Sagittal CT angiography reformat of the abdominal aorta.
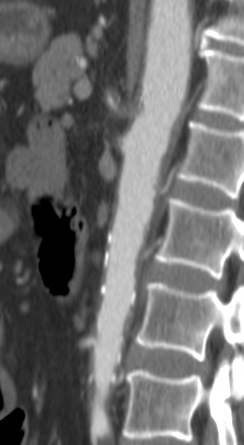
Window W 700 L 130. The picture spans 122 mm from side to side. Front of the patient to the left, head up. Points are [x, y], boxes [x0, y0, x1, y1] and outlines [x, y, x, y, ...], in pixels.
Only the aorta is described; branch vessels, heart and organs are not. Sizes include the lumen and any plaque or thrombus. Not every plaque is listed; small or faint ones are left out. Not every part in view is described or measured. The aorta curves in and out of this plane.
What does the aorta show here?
Aorta from the descending thoracic part to the abdominal part outline [151, 0, 193, 0, 189, 84, 145, 239, 137, 299, 97, 302, 121, 149, 135, 122, 145, 73]: no aneurysm, dissection or stenosis, greatest width here about 24 mm. Non-calcified plaque or thrombus: outline [142, 246, 144, 247, 143, 257, 139, 280, 136, 282, 135, 261]; [144, 60]; outline [178, 115, 181, 116, 182, 122, 179, 124, 180, 128, 171, 154, 167, 157, 162, 182, 156, 192, 155, 186, 161, 158, 167, 150, 170, 129]. Calcified plaque: [103, 289]; [110, 238].
Abdominal aorta [86, 303, 134, 395]: stenosis, greatest width here about 17 mm. Contrast-filled lumen: outline [103, 303, 130, 303, 131, 305, 126, 310, 127, 314, 123, 321, 120, 336, 122, 342, 115, 356, 115, 365, 110, 376, 111, 382, 106, 394, 98, 395, 94, 374, 95, 358, 92, 337, 98, 334, 99, 327, 103, 327, 97, 318]. Non-calcified plaque or thrombus: [91, 359]; outline [90, 375, 94, 376, 97, 391, 95, 395, 89, 394, 86, 384]; [127, 322].